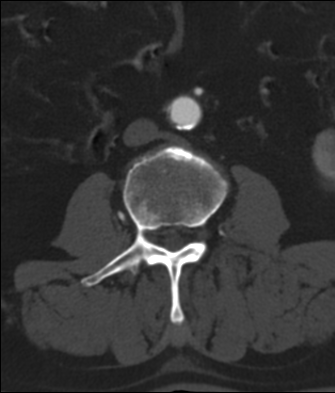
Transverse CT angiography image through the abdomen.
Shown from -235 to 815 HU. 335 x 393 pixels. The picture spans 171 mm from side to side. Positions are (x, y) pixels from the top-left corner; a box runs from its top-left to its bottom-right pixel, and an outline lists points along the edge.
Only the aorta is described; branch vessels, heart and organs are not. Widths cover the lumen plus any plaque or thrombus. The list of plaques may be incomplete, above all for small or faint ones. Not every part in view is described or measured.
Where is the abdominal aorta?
(168, 96)-(201, 130).
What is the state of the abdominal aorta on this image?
Single lumen, without aneurysm or stenosis.
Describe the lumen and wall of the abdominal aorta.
Lumen: outline (181, 96) (193, 98) (197, 102) (201, 110) (198, 121) (184, 125) (170, 119) (170, 113) (177, 109) (171, 103), near 470 HU. Wall calcification: (188, 127), on the posterior side.
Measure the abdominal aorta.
About 17 mm across.